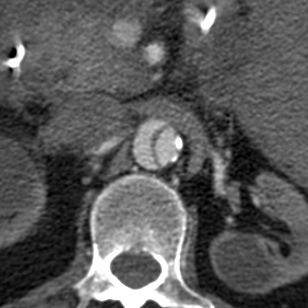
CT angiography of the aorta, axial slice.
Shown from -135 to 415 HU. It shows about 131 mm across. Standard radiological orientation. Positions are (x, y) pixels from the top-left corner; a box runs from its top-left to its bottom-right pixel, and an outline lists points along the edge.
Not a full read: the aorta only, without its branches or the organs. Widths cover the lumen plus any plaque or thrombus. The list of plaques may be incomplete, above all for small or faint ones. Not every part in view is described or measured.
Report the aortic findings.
Aorta (134, 120)-(182, 168): dissected, with a true and a false lumen, diameter about 21 mm. True lumen: outline (169, 126) (174, 131) (174, 151) (170, 160) (162, 166) (157, 161) (154, 147) (159, 134), on the left side, near 250 HU. False lumen: (143, 148), on the right side, near 240 HU. Wall calcification: (179, 143), on the left side.